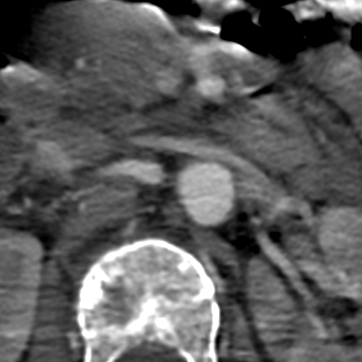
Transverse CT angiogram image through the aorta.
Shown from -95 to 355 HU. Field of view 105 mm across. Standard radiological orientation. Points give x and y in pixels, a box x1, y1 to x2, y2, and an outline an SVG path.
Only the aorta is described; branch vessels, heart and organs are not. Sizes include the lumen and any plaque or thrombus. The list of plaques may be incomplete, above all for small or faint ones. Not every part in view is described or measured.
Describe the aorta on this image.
[{"segment": "aorta", "location": "outline M192 164H218L232 175V206L215 223H198L181 202L178 176Z", "finding": "single lumen, without aneurysm or stenosis", "size": "measuring 18 by 16 mm"}]